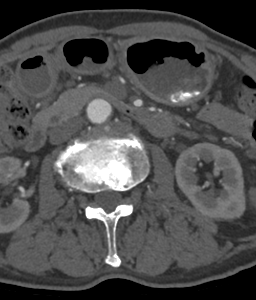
Transverse CT angiography image through the abdomen.
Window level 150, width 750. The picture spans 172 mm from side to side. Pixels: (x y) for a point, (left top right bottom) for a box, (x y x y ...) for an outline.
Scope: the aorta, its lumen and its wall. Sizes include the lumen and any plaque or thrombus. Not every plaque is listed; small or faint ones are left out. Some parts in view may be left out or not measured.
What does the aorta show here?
Abdominal aorta (88 100 109 121): single lumen, without aneurysm or stenosis, 16 x 14 mm.